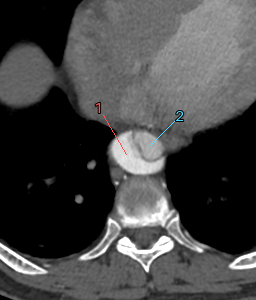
CT angiography of the chest, axial slice.
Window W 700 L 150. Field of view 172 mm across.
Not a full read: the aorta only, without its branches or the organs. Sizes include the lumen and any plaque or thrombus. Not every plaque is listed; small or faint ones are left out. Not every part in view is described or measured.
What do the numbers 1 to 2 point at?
1. False lumen of the descending thoracic aorta.
2. True lumen of the descending thoracic aorta.
Dissection of the descending thoracic aorta.